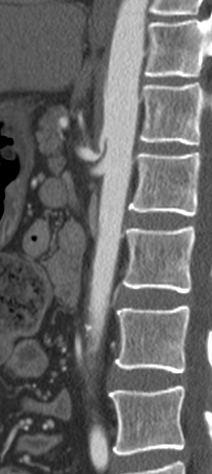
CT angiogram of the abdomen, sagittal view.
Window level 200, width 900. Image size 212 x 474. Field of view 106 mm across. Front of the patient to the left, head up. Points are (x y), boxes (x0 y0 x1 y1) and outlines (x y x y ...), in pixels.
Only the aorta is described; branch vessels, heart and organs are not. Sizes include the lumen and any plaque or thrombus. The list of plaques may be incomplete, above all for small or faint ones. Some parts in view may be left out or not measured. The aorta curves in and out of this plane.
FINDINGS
Aorta from the descending thoracic part to the abdominal part outline (125 0 147 2 143 11 143 55 137 77 128 185 113 270 93 263 100 235 105 176 98 173 97 167 106 154 101 138 105 123 104 94 114 31): not aneurysmal, dissected or narrowed, greatest width here about 16 mm.
Abdominal aorta outline (94 267 113 271 108 292 110 302 104 319 106 323 104 325 105 335 102 337 101 359 96 366 96 389 85 389 85 367 82 365 84 349 82 325 86 322 84 318 85 301 92 295): thickened wall, lumen only mildly narrowed, cut off-center by this plane. Patent lumen: (101 283), near 410 HU. Non-calcified wall material: outline (86 305 89 306 91 313 90 324 87 324 84 318); outline (89 330 92 331 92 337 96 340 101 332 104 333 101 359 96 366 95 389 85 388 85 367 82 365 84 340 89 335).
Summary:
Wall thickening (plaque or thrombus) of the abdominal aorta.